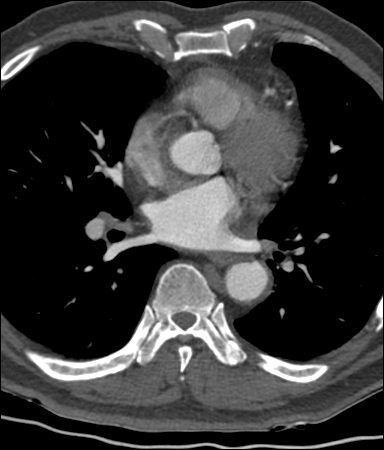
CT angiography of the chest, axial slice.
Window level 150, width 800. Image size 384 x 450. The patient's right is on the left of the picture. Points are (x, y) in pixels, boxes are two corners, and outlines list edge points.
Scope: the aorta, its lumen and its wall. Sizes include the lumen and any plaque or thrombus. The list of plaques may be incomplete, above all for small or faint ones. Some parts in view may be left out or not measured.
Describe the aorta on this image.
Descending thoracic aorta outline (240, 260) (253, 260) (261, 264) (269, 275) (269, 287) (266, 293) (253, 303) (237, 302) (227, 290) (228, 270): not aneurysmal, dissected or narrowed. Patent lumen: outline (255, 261) (263, 269) (266, 276) (263, 287) (254, 297) (240, 299) (233, 296) (228, 288) (228, 275) (231, 269) (239, 264) (251, 264), near 320 HU. Non-calcified wall material: (260, 295), along the left posterior wall, near 70 HU.